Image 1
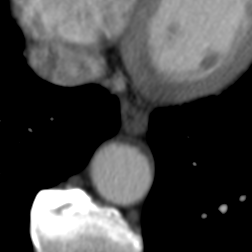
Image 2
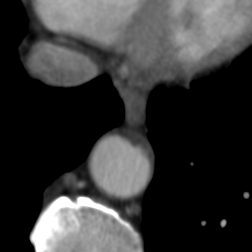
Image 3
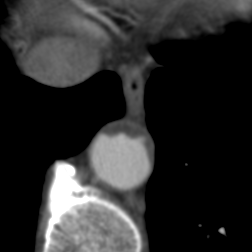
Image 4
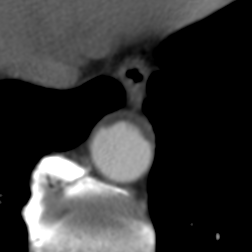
Axial CT angiogram series of the aorta from top to bottom.
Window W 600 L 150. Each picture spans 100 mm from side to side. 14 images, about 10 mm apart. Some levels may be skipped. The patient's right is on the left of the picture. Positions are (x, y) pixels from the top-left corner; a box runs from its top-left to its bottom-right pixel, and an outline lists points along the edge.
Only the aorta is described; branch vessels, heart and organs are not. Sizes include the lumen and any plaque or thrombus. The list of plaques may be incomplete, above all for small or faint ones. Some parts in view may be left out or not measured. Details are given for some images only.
Image 3. Descending thoracic aorta outline (119, 121) (132, 121) (143, 126) (153, 142) (148, 174) (138, 184) (127, 189) (120, 189) (100, 179) (91, 165) (93, 143) (108, 126): single lumen, without aneurysm or stenosis, diameter about 26 mm. Contrast-filled lumen: (120, 161). Non-calcified wall material: (131, 129), along the left anterior wall.
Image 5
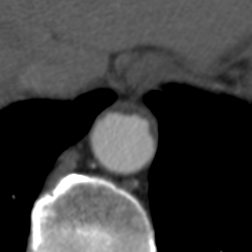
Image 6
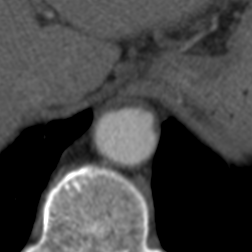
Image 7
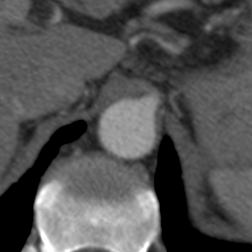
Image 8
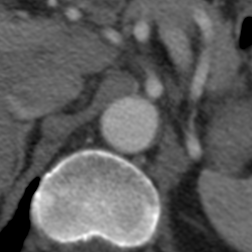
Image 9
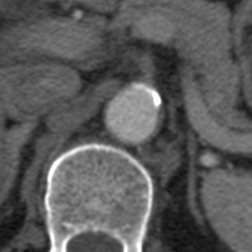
Image 6. Aorta outline (122, 96) (143, 99) (156, 116) (155, 143) (144, 159) (132, 164) (110, 159) (96, 143) (96, 127) (105, 109): not aneurysmal, dissected or narrowed, measuring 28 by 24 mm. Contrast-filled lumen: (126, 136). Non-calcified wall material: (128, 102), along the anterior wall.
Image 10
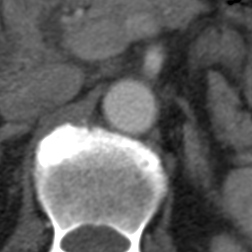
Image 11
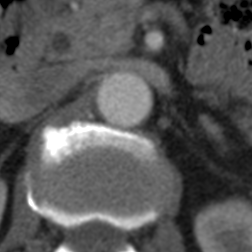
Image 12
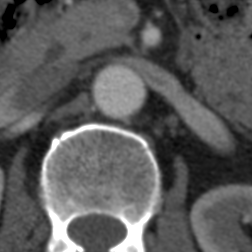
Image 12. Abdominal aorta outline (110, 65) (131, 69) (143, 83) (141, 103) (123, 117) (114, 117) (96, 104) (96, 79): not aneurysmal, dissected or narrowed, diameter about 20 mm.
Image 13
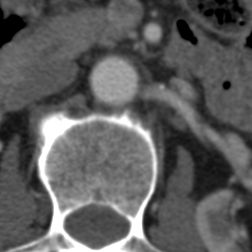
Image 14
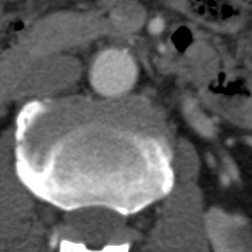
Image 14. Abdominal aorta outline (111, 48) (125, 48) (133, 57) (136, 67) (131, 86) (120, 95) (104, 95) (91, 84) (91, 69) (95, 59): single lumen, without aneurysm or stenosis, about 19 mm across.
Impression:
No aneurysm, dissection or stenosis on these images. Atherosclerosis, with calcified plaque and non-calcified plaque or thrombus.